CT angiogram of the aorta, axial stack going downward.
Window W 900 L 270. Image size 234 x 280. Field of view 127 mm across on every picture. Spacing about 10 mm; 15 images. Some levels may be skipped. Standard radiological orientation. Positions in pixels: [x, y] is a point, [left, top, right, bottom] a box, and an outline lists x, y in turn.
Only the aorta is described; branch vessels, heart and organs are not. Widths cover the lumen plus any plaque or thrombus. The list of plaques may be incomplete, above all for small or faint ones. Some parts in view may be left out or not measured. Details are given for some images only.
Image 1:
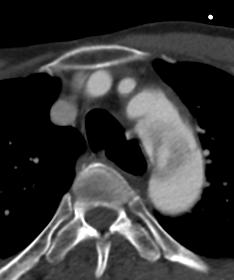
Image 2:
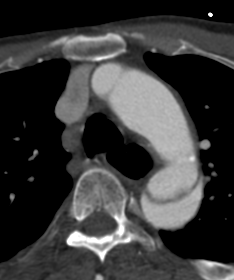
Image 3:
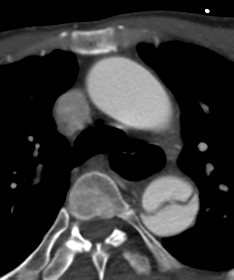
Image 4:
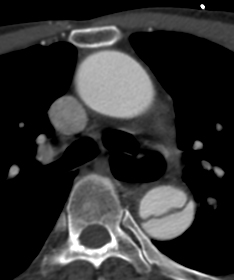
Image 1. Aortic arch [131, 89, 204, 214]: dissection, with two lumens, cut lengthwise, about 28 mm wide. True lumen: [156, 115]. False lumen: [174, 190], near 430 HU.
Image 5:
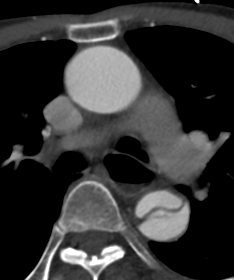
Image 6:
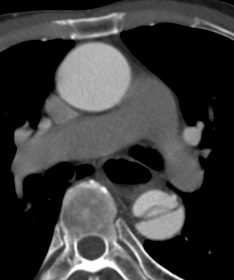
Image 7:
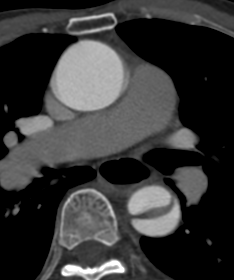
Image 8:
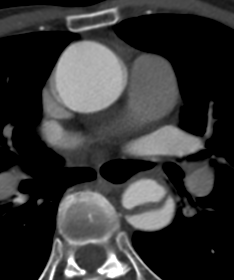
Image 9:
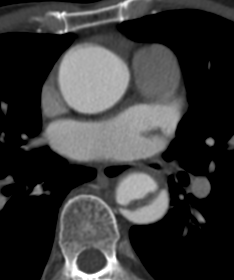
Image 5. Ascending aorta [65, 45, 141, 112]: slightly wide (borderline), with no dissection or stenosis, about 39 mm across. Descending aorta [135, 190, 189, 240]: dissected, with a true and a false lumen, diameter about 28 mm. True lumen: [161, 200], on the anterior side. False lumen: [163, 225], on the posterior side, near 420 HU.
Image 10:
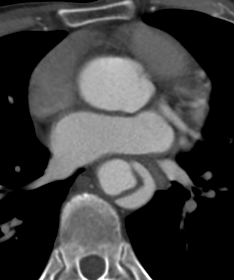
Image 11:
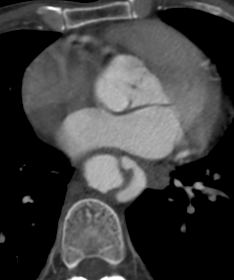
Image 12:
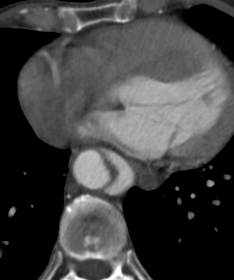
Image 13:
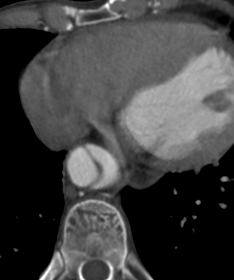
Image 10. Proximal ascending aorta [79, 57, 153, 112]: single lumen, without dissection or stenosis; this cut does not show the true width, about 30 mm wide, cut at a slant. Descending aorta [97, 159, 154, 208]: dissection, with two lumens, 33 x 25 mm. True lumen: [115, 176], along the right anterior wall. False lumen: [138, 197], on the left posterior side, near 390 HU.
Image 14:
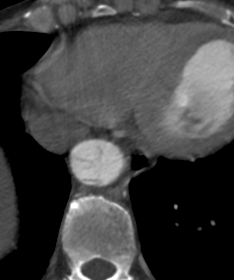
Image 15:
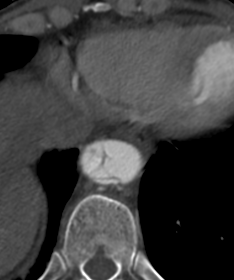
Image 14. Descending aorta [70, 139, 123, 185]: dissected, with a true and a false lumen, short axis about 26 mm (oblique cut). True lumen: [88, 150], on the right anterior side. False lumen: [102, 169], along the left posterior wall, about 450 HU.
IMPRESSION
Dissection of the aortic arch and descending aorta, seen from images 1 to 15, widest on image 3 (short axis about 30 mm). Mild dilatation of the ascending aorta, seen from images 6 to 8. Stanford type B dissection, since the ascending aorta is not involved.